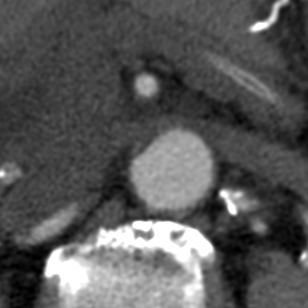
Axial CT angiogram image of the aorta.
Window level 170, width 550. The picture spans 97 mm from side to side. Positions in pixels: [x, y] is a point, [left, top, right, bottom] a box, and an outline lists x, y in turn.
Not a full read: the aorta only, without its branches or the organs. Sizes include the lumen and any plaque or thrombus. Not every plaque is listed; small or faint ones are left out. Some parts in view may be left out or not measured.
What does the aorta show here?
[{"segment": "aorta", "location": "outline [170, 128, 195, 132, 211, 150, 213, 158, 213, 184, 183, 212, 151, 210, 129, 178, 131, 161, 162, 130]", "finding": "mildly dilated", "size": "28 x 24 mm"}]